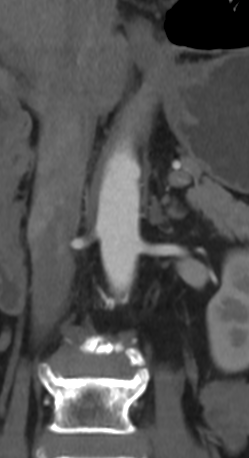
CT angiography of the abdomen, coronal view.
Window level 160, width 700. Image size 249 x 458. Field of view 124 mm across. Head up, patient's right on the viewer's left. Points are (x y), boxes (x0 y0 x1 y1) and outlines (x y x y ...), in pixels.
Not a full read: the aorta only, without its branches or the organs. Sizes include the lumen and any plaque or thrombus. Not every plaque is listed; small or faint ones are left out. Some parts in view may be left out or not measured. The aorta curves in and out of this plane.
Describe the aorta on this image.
Abdominal aorta (98 152 138 284): not aneurysmal, dissected or narrowed, greatest width here about 18 mm.